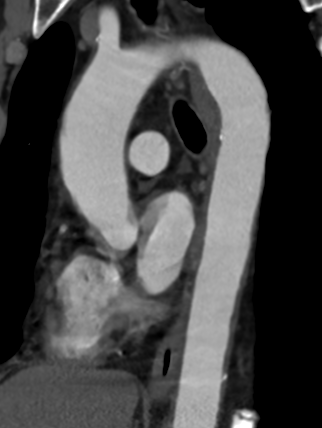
Oblique sagittal (candy-cane) CT angiography reformat of the thoracic aorta.
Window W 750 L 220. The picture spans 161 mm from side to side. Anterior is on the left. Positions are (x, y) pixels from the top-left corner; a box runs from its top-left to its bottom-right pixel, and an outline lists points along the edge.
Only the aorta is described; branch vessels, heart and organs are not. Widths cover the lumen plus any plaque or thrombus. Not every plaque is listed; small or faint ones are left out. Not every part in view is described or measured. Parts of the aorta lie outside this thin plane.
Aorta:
Aorta from the ascending part to the diaphragm outline (110, 30) (120, 30) (129, 45) (209, 40) (233, 47) (246, 56) (265, 92) (263, 173) (214, 427) (173, 427) (173, 421) (205, 242) (207, 194) (221, 145) (221, 111) (196, 62) (175, 58) (158, 72) (136, 105) (123, 145) (128, 222) (137, 232) (101, 232) (65, 185) (60, 133) (97, 34): not aneurysmal, dissected or narrowed, greatest width here about 32 mm. Non-calcified plaque or thrombus: (124, 46); (234, 317).
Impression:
No aneurysm, dissection or stenosis here. Atherosclerosis, with non-calcified plaque or thrombus.